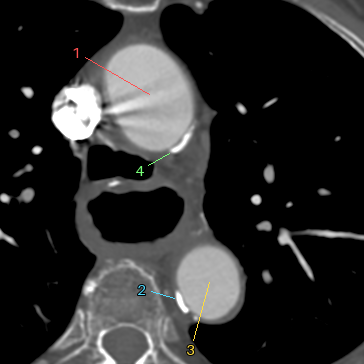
Axial CT angiogram image of the chest.
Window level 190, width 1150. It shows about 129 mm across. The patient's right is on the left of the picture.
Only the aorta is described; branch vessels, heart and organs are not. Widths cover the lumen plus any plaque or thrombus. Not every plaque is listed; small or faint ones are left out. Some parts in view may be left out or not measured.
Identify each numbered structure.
1. Contrast-filled lumen of the ascending aorta.
2. Wall calcification in the descending aorta.
3. Contrast-filled lumen of the descending aorta.
4. Wall calcification in the ascending aorta.
No aneurysm, dissection or stenosis here. Atherosclerosis, with calcified plaque.